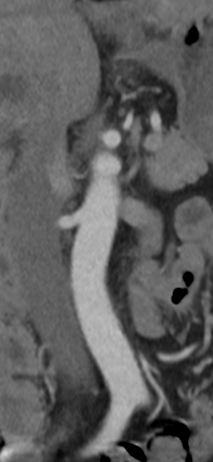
CT angiography of the abdomen, coronal view.
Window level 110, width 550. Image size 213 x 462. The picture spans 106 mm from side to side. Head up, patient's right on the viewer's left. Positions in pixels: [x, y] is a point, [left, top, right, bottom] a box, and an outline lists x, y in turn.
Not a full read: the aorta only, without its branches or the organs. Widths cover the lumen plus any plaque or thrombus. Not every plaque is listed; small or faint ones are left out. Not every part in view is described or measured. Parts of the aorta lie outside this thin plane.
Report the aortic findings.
Abdominal aorta: outline [100, 156, 112, 156, 119, 164, 119, 169, 108, 176, 116, 191, 115, 224, 104, 261, 102, 283, 144, 391, 143, 400, 132, 408, 112, 408, 111, 386, 89, 345, 74, 295, 73, 256, 81, 229, 77, 211, 87, 202, 91, 187, 99, 177, 95, 164]
- finding: not aneurysmal, dissected or narrowed
- size: greatest width here about 18 mm